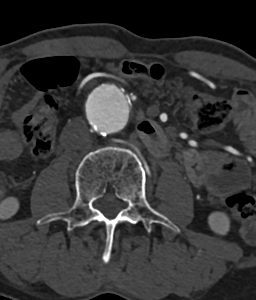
Axial CT angiography image of the abdomen.
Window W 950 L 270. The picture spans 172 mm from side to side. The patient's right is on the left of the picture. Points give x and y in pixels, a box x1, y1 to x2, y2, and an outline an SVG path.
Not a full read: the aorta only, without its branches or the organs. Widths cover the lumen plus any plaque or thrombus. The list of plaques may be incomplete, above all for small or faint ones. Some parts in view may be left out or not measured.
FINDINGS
Abdominal aorta x1=85 y1=82 x2=131 y2=135: aneurysmal, measuring 36 by 31 mm. Calcified plaque: (x=104, y=134), along the posterior wall.
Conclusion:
Aneurysm of the abdominal aorta. Calcified plaque.